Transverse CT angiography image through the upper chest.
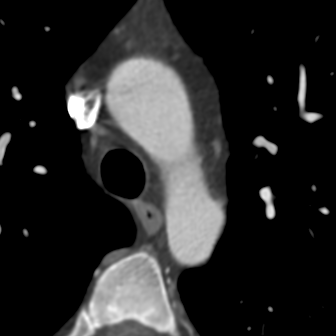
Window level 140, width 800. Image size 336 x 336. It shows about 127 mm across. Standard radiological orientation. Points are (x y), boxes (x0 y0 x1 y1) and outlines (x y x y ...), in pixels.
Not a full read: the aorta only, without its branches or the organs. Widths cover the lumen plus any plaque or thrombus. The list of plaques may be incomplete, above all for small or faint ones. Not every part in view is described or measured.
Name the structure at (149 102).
Lumen of the aortic arch.
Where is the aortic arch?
Outline (133 58 153 60 167 67 178 78 187 98 192 124 192 157 197 161 206 194 222 213 222 222 210 252 198 262 181 262 168 242 168 170 118 123 109 108 109 80 124 62).
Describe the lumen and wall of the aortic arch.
Lumen: near 320 HU.
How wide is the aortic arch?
Seen along its length, about 27 mm in width.
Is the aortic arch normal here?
Normal.